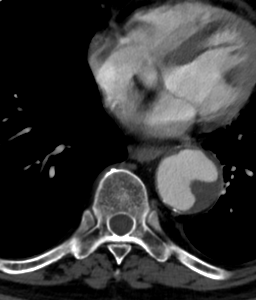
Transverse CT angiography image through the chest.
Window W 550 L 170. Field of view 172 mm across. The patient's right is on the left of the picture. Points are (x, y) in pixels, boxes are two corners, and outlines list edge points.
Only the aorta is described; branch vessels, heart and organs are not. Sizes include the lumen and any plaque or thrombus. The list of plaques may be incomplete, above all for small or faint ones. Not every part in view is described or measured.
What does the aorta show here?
Descending aorta (156, 147)-(222, 212): aneurysm, diameter about 45 mm. Contrast-filled lumen: outline (186, 149) (200, 151) (215, 167) (216, 178) (210, 181) (196, 178) (191, 179) (188, 187) (194, 201) (188, 208) (178, 210) (164, 201) (159, 191) (157, 177) (159, 167) (164, 159) (177, 155) (180, 151). Non-calcified plaque or thrombus: (175, 152), on the right anterior side; outline (202, 150) (212, 155) (218, 162) (222, 172) (222, 188) (218, 198) (208, 208) (198, 212) (186, 212) (185, 211) (195, 201) (189, 187) (190, 181) (196, 179) (210, 182) (217, 178) (216, 167) (205, 156), on the left posterior side.